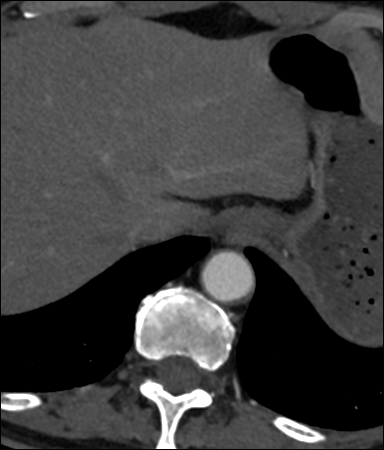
Transverse CT angiogram image through the aorta.
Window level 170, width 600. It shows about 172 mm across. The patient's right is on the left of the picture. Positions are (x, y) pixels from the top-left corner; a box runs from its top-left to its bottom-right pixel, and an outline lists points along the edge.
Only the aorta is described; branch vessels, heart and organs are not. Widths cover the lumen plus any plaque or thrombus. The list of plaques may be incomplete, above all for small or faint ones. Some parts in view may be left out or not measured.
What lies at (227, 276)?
Lumen of the aorta.
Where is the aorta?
(204, 254)-(254, 305).
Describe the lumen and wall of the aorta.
Lumen: about 260 HU. Non-calcified plaque or thrombus: (235, 302), on the posterior side, about 50 HU.
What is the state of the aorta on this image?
No aneurysm, dissection or stenosis.
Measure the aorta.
24 x 22 mm.